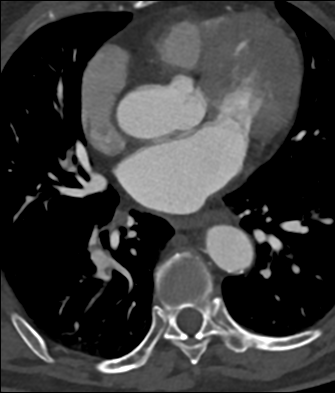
Transverse CT angiogram image through the chest.
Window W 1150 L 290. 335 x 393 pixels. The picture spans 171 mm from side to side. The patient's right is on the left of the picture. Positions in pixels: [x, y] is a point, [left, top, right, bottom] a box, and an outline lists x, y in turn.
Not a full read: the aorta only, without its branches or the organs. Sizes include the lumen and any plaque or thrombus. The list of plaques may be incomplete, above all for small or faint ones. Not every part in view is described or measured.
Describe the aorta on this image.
Descending thoracic aorta: [207, 227, 251, 273]
- finding: no aneurysm, dissection or stenosis
- size: about 20 mm wide, cut at a slant